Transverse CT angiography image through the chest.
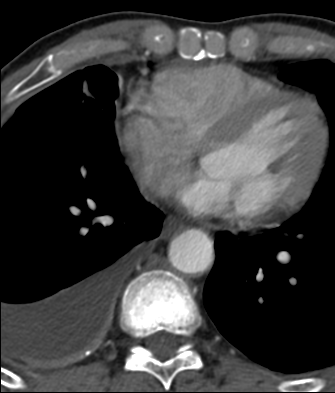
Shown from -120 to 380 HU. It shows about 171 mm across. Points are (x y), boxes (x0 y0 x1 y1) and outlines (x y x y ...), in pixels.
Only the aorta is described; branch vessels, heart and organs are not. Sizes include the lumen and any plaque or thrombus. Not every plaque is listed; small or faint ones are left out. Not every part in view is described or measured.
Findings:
Descending thoracic aorta outline (188 229 199 229 213 242 213 264 208 271 200 275 185 274 169 261 170 240): no aneurysm, dissection or stenosis, 24 x 24 mm. Contrast-filled lumen: about 230 HU.
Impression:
No aneurysm, dissection or stenosis here.